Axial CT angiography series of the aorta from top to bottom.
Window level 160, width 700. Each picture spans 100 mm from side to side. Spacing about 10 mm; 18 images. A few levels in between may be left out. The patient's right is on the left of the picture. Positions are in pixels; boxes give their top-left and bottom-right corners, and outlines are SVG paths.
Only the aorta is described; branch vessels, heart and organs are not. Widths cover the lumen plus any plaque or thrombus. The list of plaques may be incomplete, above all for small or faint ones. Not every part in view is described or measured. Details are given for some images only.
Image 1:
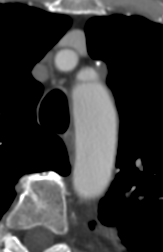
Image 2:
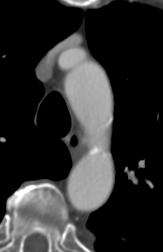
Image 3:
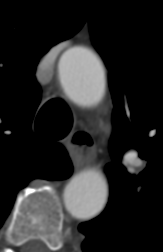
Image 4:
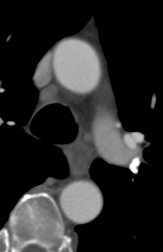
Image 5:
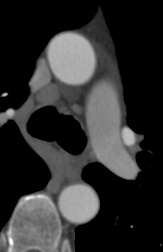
Image 2. Aortic arch outline M77 52H82L87 62L96 64L103 71L110 94L111 121L105 131V150L109 154L111 184L106 198L91 209H79L69 195L72 172L87 154L86 130L65 91L69 70L64 65V60Z: not aneurysmal, dissected or narrowed, cut lengthwise, about 26 mm wide. Calcified plaque: (x=95, y=150).
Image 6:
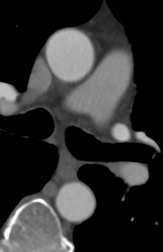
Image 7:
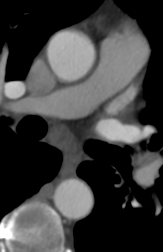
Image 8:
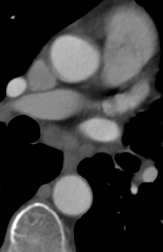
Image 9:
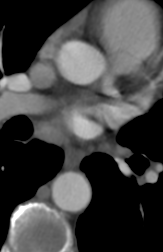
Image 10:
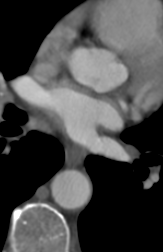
Image 6. Ascending aorta outline M66 29L76 30L83 34L92 48V63L89 69L76 80H65L57 76L47 58L49 40L58 32Z: single lumen, without aneurysm or stenosis, about 30 mm across. Descending aorta outline M70 183H79L88 190L93 199L92 209L80 220L68 219L61 213L56 204L61 189Z: single lumen, without aneurysm or stenosis, 23 x 22 mm.
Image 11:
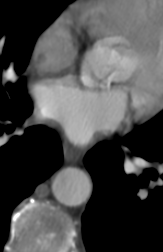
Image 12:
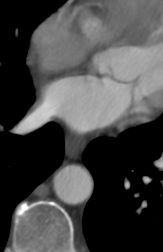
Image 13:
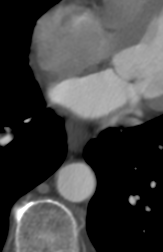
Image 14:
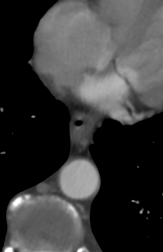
Image 12. Descending aorta outline M66 167H80L89 177V193L81 201L67 202L56 191L55 178Z: not aneurysmal, dissected or narrowed, measuring 23 by 22 mm.
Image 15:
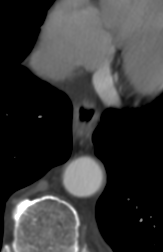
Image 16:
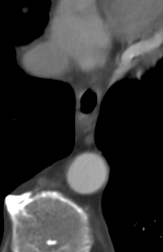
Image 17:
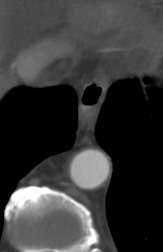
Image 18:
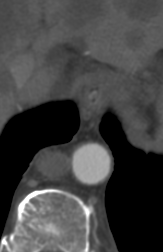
Image 16. Descending aorta outline M84 154H93L101 159L105 166V179L96 189L81 192L76 190L69 182V170L75 159Z: no aneurysm, dissection or stenosis, 25 x 22 mm.
Conclusion:
No aneurysm, dissection or stenosis on these images. Atherosclerosis, with aortic wall calcification.